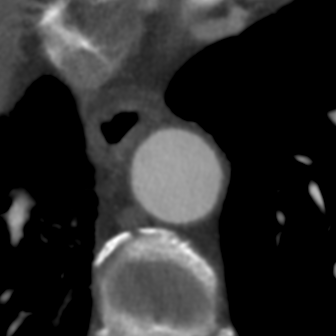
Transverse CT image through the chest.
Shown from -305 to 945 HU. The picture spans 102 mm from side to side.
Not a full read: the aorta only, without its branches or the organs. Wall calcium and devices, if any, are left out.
Aortic parts shown: descending aorta.
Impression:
Contrast-enhanced, arterial phase. Attenuation in the aorta is near 460 HU. No aneurysm or dissection.